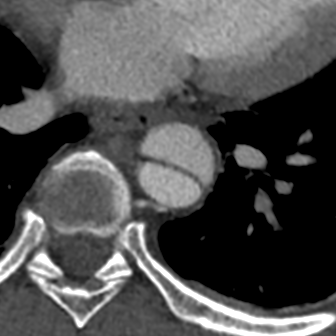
CT angiogram of the chest, axial slice.
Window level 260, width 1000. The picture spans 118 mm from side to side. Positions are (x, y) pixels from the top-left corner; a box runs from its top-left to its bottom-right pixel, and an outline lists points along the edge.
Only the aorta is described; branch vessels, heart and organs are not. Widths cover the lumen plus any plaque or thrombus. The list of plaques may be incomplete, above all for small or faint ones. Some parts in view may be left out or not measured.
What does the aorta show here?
Descending aorta (139, 123)-(212, 206): dissection, measuring 30 by 26 mm. True lumen: outline (147, 162) (164, 167) (171, 165) (175, 171) (191, 177) (199, 183) (199, 196) (182, 206) (160, 204) (139, 183) (139, 165), on the posterior side. False lumen: (177, 143), along the anterior wall, about 360 HU.